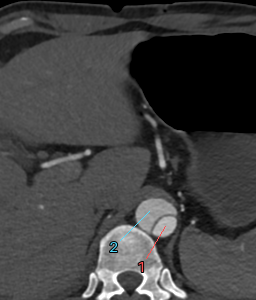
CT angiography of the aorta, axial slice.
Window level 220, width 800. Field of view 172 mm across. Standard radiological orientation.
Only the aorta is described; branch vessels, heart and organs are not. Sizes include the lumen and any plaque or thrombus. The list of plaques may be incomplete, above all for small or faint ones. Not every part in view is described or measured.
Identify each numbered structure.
1. True lumen of the aorta.
2. False lumen of the aorta.
Dissection of the aorta.